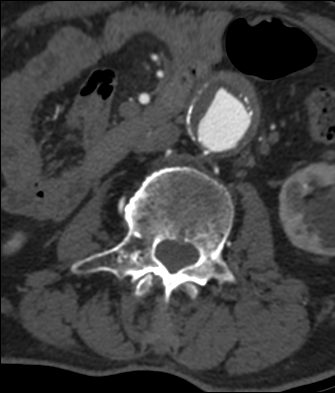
CT angiogram of the abdomen, axial slice.
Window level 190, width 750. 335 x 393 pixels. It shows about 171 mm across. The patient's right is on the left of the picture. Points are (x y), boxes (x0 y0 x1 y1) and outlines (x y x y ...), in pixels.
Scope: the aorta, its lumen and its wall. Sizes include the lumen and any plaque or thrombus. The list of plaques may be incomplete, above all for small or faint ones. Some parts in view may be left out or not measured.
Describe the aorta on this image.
Abdominal aorta outline (219 76 239 79 253 90 260 106 260 120 253 137 243 147 226 154 205 155 187 135 185 113 187 104 195 91 207 80): aneurysm, 42 x 38 mm. Lumen: (223 123). Non-calcified wall material: (239 89), along the left anterior wall.